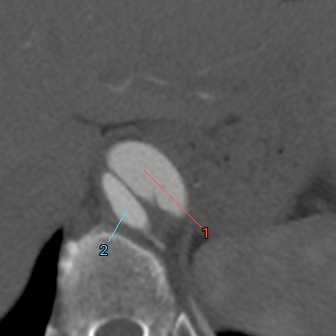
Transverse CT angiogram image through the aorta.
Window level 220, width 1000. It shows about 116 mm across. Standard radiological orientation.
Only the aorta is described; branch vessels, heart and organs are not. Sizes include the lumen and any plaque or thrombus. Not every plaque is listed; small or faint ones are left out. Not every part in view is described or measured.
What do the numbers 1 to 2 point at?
1. False lumen of the aorta.
2. True lumen of the aorta.
Dissection of the aorta.